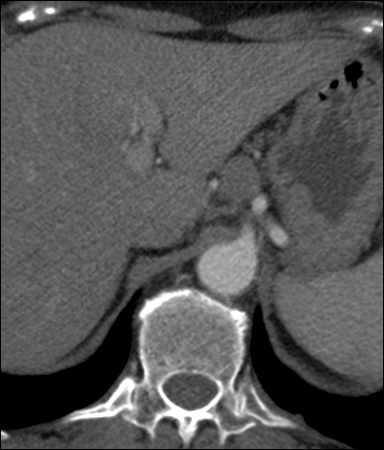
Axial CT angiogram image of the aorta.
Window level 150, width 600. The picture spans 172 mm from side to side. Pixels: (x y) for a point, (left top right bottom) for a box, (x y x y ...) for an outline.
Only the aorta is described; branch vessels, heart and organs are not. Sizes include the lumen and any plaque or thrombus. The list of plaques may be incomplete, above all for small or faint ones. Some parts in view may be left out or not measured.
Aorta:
Aorta (200 242 255 294): single lumen, without aneurysm or stenosis, 27 x 23 mm. Lumen: about 230 HU.
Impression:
No aneurysm, dissection or stenosis here.